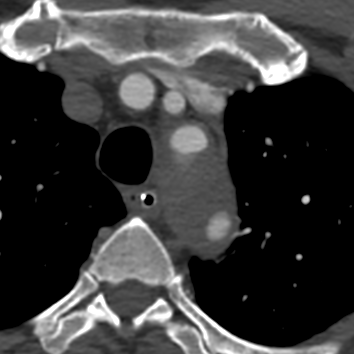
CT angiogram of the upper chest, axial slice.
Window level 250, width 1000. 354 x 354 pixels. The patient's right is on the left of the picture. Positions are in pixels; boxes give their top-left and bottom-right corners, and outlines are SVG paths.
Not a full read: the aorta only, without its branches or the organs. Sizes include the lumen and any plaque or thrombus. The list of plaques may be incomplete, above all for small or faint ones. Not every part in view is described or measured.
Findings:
Aortic arch x1=160 y1=125 x2=233 y2=243: dissection. True lumen: outline M183 125H196L201 130L203 137L207 138L205 149L187 153L172 149V136Z; outline M216 212L226 215L230 227L218 241H211L206 236V226Z. Non-calcified plaque or thrombus: outline M168 145L179 154L205 152L224 174L230 187L233 220H229L223 211H216L205 226V236L208 238L205 243L193 241L181 229L165 195L160 157Z, about 70 HU.
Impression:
Dissection of the aortic arch.